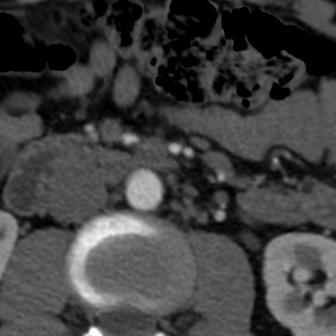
Transverse CT angiogram image through the abdomen.
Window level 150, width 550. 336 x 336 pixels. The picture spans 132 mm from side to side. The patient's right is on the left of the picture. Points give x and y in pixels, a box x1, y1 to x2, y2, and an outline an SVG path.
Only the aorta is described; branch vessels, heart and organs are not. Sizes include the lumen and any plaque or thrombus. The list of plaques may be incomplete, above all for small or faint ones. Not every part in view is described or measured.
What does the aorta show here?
Abdominal aorta: x1=128 y1=172 x2=159 y2=207
- finding: normal
- size: 15 x 13 mm